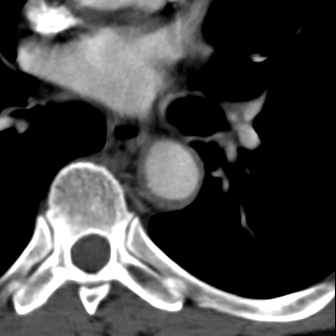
Transverse CT angiography image through the chest.
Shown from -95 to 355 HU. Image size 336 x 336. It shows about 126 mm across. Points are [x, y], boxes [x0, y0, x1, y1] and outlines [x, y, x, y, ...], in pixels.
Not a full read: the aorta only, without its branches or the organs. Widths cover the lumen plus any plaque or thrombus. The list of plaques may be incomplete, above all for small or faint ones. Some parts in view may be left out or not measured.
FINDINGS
Descending thoracic aorta outline [150, 138, 190, 147, 203, 162, 204, 180, 199, 194, 181, 207, 156, 207, 138, 187, 138, 154]: not aneurysmal, dissected or narrowed, about 26 mm across. Contrast-filled lumen: [171, 171]. Non-calcified wall material: outline [150, 138, 157, 139, 144, 161, 146, 185, 151, 192, 163, 199, 181, 200, 196, 187, 199, 188, 199, 194, 181, 207, 156, 207, 138, 187, 138, 154], on the right posterior side; outline [194, 153, 201, 158, 204, 166, 204, 180, 201, 183, 198, 182, 200, 174, 192, 155], on the left side.
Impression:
No aneurysm, dissection or stenosis here. Atherosclerosis, with non-calcified plaque or thrombus.